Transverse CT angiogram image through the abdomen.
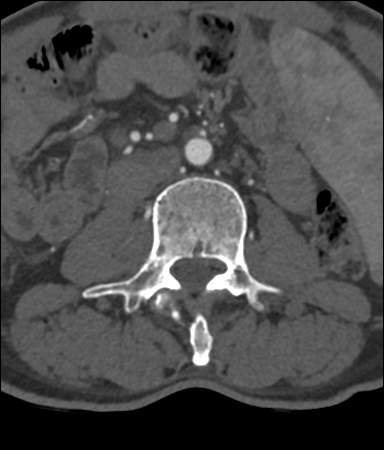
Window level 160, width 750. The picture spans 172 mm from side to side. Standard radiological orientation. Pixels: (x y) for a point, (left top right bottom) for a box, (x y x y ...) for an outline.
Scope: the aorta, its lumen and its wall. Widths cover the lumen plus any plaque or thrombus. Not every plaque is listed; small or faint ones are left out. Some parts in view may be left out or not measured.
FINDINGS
Abdominal aorta outline (192 138 204 138 210 144 209 158 203 164 190 162 185 154 186 144): no aneurysm, dissection or stenosis, about 12 mm across.
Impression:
No aneurysm, dissection or stenosis here.